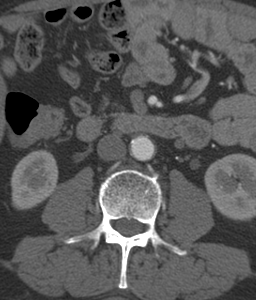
Transverse CT angiography image through the abdomen.
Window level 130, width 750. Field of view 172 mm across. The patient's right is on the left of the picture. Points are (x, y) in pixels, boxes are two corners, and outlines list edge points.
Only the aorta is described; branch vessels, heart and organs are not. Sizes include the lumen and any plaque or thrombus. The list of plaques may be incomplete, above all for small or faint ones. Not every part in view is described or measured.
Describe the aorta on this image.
Abdominal aorta (132, 137)-(153, 159): not aneurysmal, dissected or narrowed, 16 x 15 mm. Calcified plaque: (133, 141), on the right anterior side.